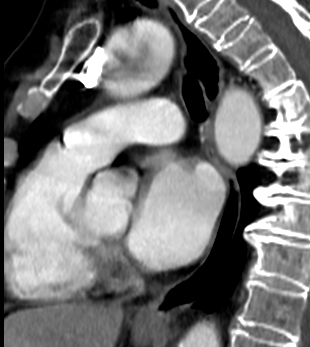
Oblique sagittal (candy-cane) CT angiography reformat of the thoracic aorta.
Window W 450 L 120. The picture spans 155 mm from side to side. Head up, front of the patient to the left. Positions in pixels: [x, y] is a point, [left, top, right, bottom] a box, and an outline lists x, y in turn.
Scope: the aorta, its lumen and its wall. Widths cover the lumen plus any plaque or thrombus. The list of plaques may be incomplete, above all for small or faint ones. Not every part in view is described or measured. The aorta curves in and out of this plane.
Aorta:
Aorta from the ascending part to the arch [99, 18, 173, 97]: not aneurysmal, dissected or narrowed, only partly in this plane.
Descending thoracic aorta [214, 88, 261, 165]: not aneurysmal, dissected or narrowed, up to about 23 mm wide on this picture.
Aorta from the diaphragm to the abdominal part [177, 322, 218, 346]: single lumen, without aneurysm or stenosis, only partly in this plane.
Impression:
No aneurysm, dissection or stenosis here.